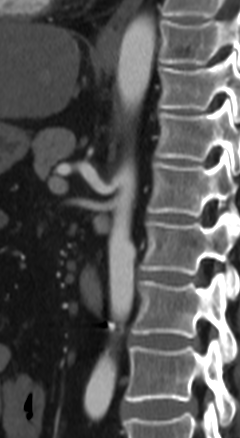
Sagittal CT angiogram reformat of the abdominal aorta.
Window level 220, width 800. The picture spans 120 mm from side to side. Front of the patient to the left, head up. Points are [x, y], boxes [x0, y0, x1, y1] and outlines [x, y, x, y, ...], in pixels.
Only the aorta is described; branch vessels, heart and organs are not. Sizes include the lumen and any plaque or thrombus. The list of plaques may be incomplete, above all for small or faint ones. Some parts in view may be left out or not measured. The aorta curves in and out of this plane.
Aorta:
Aorta from the descending thoracic part to the diaphragm outline [138, 16, 151, 16, 155, 29, 155, 47, 147, 87, 137, 106, 133, 110, 127, 110, 117, 87, 118, 49, 126, 27]: no aneurysm, dissection or stenosis, up to about 17 mm wide on this picture.
Abdominal aorta outline [124, 163, 131, 163, 135, 178, 128, 226, 130, 232, 128, 237, 136, 251, 134, 290, 131, 307, 125, 320, 114, 320, 109, 292, 109, 241, 114, 225, 112, 203, 118, 191, 113, 190, 113, 178]: no aneurysm, dissection or stenosis, only partly in this plane.
Abdominal aorta outline [105, 351, 111, 352, 109, 354, 115, 362, 115, 384, 108, 407, 103, 411, 104, 415, 93, 420, 85, 410, 84, 396, 90, 377]: single lumen, without aneurysm or stenosis, up to about 13 mm wide on this picture.
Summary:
No aneurysm, dissection or stenosis here.